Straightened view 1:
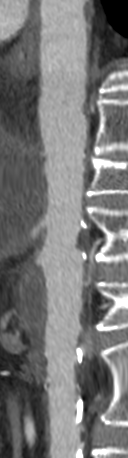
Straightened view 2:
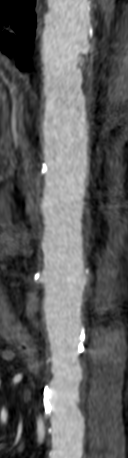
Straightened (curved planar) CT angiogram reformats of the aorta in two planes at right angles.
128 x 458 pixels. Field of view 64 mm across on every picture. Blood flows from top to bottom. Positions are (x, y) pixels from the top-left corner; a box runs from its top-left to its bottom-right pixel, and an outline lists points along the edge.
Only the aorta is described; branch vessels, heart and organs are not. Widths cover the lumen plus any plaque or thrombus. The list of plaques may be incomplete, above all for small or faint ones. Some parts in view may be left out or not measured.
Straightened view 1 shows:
Aorta from the descending thoracic part to the abdominal part (37, 0)-(92, 457): no aneurysm, dissection or stenosis, up to about 26 mm wide on this picture. Non-calcified wall material: outline (45, 372) (48, 374) (46, 380) (50, 384) (47, 388) (50, 408) (50, 457) (44, 455) (45, 421) (43, 420) (42, 391) (44, 378) (42, 374); outline (81, 227) (87, 229) (88, 234) (84, 238) (87, 244) (82, 250) (78, 250) (75, 246) (75, 239); outline (86, 63) (91, 72) (87, 116) (81, 111) (85, 95) (84, 83) (88, 78) (85, 71). Calcified plaque: (79, 353); (79, 457); (80, 408); (83, 224); (84, 256).
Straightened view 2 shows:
Aorta from the descending thoracic part to the abdominal part (35, 0)-(92, 457): no aneurysm, dissection or stenosis, up to about 26 mm wide on this picture. Lumen: (65, 137). Non-calcified wall material: (84, 70); (84, 238). Calcified plaque: (44, 168); (46, 399); (81, 348).
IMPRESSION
No aneurysm, dissection or stenosis here. Atherosclerosis, with calcified plaque and non-calcified plaque or thrombus.